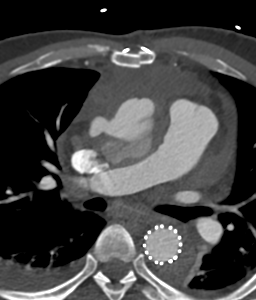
Axial CT angiography image of the chest.
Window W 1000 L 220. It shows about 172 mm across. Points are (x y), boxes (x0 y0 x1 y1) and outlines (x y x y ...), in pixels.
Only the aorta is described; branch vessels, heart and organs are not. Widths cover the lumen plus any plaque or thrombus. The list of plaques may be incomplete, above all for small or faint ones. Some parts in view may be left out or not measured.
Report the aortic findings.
Ascending aorta (114 98 154 157): single lumen, without aneurysm or stenosis, about 25 mm wide, cut at a slant.
Descending aorta (145 228 196 277): dissected segment, diameter about 34 mm. True lumen: outline (159 228 172 230 173 235 176 233 178 235 176 239 179 242 177 251 172 252 172 255 163 262 152 260 152 256 145 250 148 246 146 239), on the right anterior side. Non-calcified wall material: outline (179 229 185 231 194 242 196 250 194 262 181 275 173 277 161 275 150 266 148 260 167 267 174 259 178 259 177 253 183 250 181 246 184 244 181 239 183 235 178 233), on the left posterior side, near 70 HU. Bright stent struts ring the lumen.